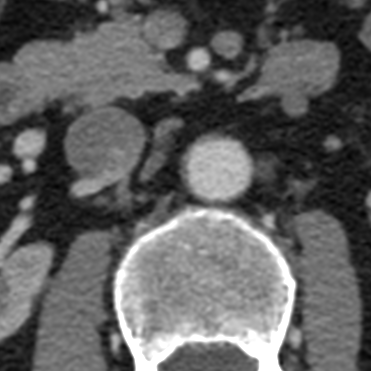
Axial CT angiography image of the abdomen.
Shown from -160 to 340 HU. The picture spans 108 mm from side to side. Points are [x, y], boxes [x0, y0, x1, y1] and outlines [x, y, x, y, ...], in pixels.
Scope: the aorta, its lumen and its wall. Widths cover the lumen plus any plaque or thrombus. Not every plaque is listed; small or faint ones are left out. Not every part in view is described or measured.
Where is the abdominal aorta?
Outline [215, 141, 229, 141, 246, 158, 246, 179, 224, 198, 204, 196, 189, 179, 191, 154, 199, 146].
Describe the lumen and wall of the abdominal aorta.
Patent lumen: about 200 HU.
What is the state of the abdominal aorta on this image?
Single lumen, without aneurysm or stenosis.
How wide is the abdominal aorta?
Diameter about 17 mm.